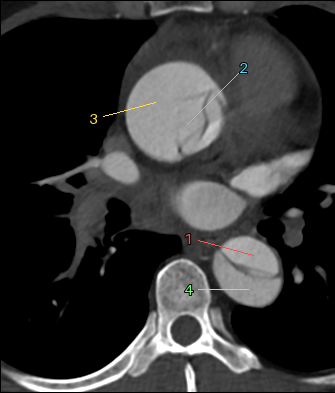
Axial CT angiography image of the chest.
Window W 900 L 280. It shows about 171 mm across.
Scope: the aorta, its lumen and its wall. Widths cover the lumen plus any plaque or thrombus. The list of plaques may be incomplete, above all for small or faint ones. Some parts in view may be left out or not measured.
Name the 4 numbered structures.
1. True lumen of the descending thoracic aorta.
2. True lumen of the ascending aorta.
3. False lumen of the ascending aorta.
4. False lumen of the descending thoracic aorta.
Dissection of the ascending aorta and descending thoracic aorta. Stanford type A dissection, since it involves the ascending aorta.